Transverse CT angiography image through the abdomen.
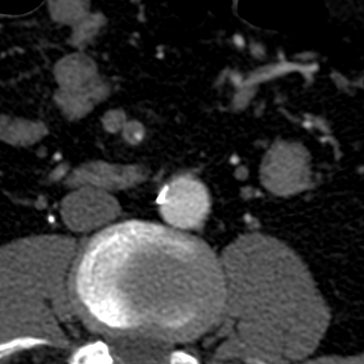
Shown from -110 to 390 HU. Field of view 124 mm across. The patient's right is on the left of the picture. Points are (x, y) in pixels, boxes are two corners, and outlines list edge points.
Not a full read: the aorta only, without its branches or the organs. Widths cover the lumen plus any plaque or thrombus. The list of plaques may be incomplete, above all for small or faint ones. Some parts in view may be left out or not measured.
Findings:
Abdominal aorta (159, 176)-(207, 227): no aneurysm, dissection or stenosis, 18 x 17 mm. Calcified plaque: (160, 199), on the right anterior side.
Conclusion:
No aneurysm, dissection or stenosis here. Atherosclerosis, with calcified plaque.